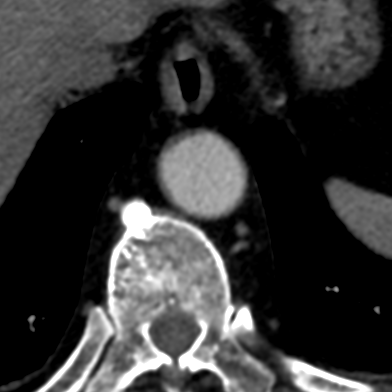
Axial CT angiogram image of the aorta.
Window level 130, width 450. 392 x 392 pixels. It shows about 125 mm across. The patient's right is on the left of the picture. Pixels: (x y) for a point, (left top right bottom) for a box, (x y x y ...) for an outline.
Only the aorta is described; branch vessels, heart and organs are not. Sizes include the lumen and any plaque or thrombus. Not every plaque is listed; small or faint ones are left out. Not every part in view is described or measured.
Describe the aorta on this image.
[{"segment": "aorta", "location": "(161 133 244 215)", "finding": "no aneurysm, dissection or stenosis", "size": "measuring 28 by 25 mm", "contrast-filled lumen": "near 190 HU"}]